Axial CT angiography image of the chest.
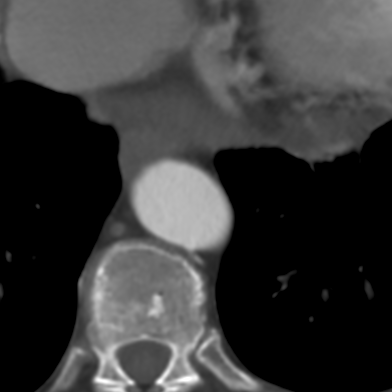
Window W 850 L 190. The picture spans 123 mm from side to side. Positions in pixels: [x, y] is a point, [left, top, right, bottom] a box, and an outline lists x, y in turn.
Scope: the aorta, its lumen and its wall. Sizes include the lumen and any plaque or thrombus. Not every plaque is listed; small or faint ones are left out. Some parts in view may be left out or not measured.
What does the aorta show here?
Descending thoracic aorta [137, 164, 226, 246]: no aneurysm, dissection or stenosis, short axis about 24 mm (oblique cut).